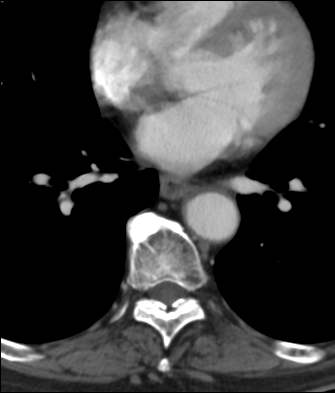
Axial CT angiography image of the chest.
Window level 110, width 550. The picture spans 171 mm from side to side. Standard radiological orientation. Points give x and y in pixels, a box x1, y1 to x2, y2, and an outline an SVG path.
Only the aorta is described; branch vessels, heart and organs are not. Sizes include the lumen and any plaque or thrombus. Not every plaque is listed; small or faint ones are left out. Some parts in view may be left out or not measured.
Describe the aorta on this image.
Descending aorta: x1=187 y1=193 x2=236 y2=239
- finding: no aneurysm, dissection or stenosis
- size: diameter about 25 mm